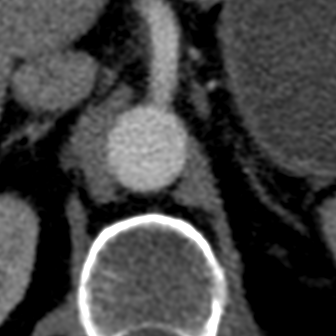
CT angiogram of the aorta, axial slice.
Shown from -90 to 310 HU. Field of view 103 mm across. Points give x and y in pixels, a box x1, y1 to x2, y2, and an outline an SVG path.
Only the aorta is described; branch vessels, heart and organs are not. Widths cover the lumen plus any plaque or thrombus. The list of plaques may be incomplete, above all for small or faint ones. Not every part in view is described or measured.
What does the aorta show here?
Aorta x1=107 y1=106 x2=185 y2=189: not aneurysmal, dissected or narrowed, diameter about 25 mm.